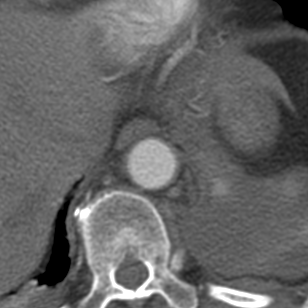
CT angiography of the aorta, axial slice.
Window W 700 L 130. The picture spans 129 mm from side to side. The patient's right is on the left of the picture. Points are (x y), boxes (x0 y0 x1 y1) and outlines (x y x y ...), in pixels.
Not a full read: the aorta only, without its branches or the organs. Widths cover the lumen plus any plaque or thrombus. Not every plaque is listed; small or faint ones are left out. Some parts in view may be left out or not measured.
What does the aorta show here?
Aorta: outline (145 140 158 140 174 156 173 175 158 187 144 187 127 170 132 150)
- finding: single lumen, without aneurysm or stenosis
- size: about 20 mm across